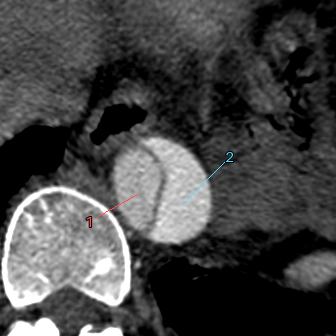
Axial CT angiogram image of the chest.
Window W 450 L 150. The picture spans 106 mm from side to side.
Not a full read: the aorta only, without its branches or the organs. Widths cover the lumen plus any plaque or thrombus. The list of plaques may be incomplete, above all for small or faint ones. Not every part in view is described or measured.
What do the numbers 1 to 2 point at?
1. True lumen of the descending aorta.
2. False lumen of the descending aorta.
Dissection of the descending aorta.